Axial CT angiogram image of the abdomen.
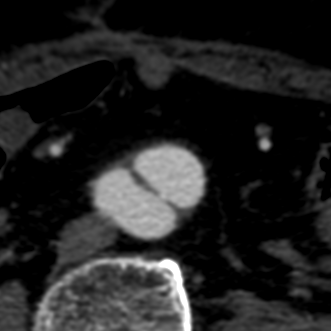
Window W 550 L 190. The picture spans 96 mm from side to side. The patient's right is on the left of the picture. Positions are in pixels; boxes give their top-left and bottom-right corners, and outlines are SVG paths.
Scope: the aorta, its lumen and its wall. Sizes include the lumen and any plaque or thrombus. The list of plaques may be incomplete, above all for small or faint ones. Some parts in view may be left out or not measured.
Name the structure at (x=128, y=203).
False lumen of the abdominal aorta.
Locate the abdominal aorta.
Outline M158 147L186 150L202 166V194L177 212L164 234L139 236L95 204V184L106 173L126 168L146 150Z.
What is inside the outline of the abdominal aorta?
True lumen: outline M158 147L186 150L202 166V194L190 206L165 201L174 212L171 222L157 204V192L134 166L146 150Z, along the left anterior wall, near 290 HU. False lumen: outline M118 169L127 170L134 184L151 191L169 226L164 234H134L95 204V184L106 173Z, on the right posterior side, near 280 HU.
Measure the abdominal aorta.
Measuring 32 by 23 mm.
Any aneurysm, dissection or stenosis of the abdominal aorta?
Dissection, with two lumens.